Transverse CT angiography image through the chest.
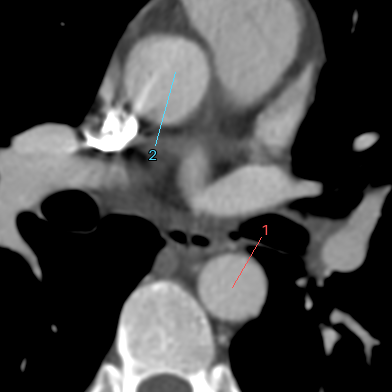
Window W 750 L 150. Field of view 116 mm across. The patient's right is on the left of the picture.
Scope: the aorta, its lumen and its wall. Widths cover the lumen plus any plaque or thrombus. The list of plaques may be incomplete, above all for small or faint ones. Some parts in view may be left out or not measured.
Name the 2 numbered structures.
1. Contrast-filled lumen of the descending aorta.
2. Contrast-filled lumen of the ascending aorta.
Normal aorta here.